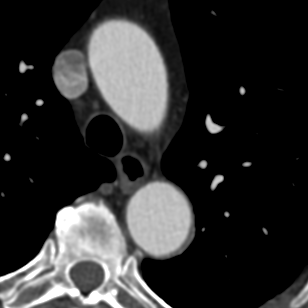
Axial CT angiogram image of the chest.
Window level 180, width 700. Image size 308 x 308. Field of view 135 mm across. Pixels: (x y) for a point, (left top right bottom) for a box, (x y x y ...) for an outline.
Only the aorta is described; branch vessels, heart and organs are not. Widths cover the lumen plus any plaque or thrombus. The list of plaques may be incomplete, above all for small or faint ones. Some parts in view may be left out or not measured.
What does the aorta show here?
Ascending aorta outline (110 21 124 21 139 27 153 41 162 59 167 97 162 119 151 130 139 130 117 114 103 97 91 70 88 59 91 36 102 24): single lumen, without aneurysm or stenosis, short axis about 31 mm (oblique cut). Lumen: near 350 HU.
Descending thoracic aorta outline (151 183 169 184 183 196 189 208 189 226 185 239 177 249 163 255 154 255 139 246 129 231 126 219 131 198): no aneurysm, dissection or stenosis, about 30 mm across. Lumen: near 350 HU.